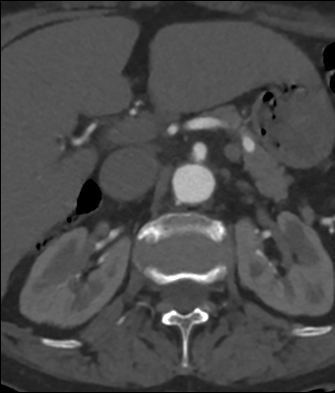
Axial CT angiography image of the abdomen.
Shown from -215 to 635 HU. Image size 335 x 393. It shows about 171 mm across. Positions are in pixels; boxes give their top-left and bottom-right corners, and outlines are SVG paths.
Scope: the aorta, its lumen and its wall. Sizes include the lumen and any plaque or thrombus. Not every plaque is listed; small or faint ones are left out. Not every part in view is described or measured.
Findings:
Abdominal aorta x1=174 y1=165 x2=213 y2=201: not aneurysmal, dissected or narrowed, diameter about 20 mm.
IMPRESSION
No aneurysm, dissection or stenosis here.